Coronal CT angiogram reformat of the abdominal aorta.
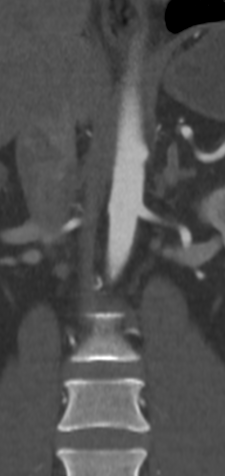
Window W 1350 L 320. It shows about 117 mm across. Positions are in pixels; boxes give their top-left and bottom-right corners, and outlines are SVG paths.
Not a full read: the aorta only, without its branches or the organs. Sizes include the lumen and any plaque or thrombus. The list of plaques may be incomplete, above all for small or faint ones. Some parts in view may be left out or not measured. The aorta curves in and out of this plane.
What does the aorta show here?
Aorta from the diaphragm to the abdominal part x1=108 y1=87 x2=148 y2=275: unremarkable, greatest width here about 17 mm.